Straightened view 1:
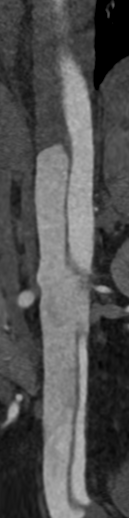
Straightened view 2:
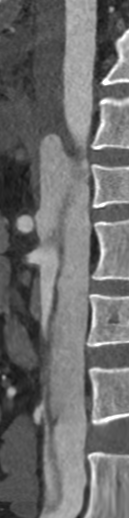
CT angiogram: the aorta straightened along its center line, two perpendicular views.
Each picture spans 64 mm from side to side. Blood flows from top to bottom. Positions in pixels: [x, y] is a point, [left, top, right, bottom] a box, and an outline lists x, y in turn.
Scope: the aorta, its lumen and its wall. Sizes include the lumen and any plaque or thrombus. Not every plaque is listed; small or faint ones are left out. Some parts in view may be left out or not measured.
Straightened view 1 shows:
Aorta from the descending thoracic part to the abdominal part [34, 0, 97, 517]: dissection, up to about 28 mm wide on this picture. True lumen: outline [83, 346, 86, 348, 87, 356, 84, 400, 84, 483, 89, 503, 74, 507, 84, 511, 79, 514, 69, 505, 73, 499, 70, 495, 71, 487, 68, 484, 71, 480, 68, 476, 74, 456, 75, 429, 73, 426, 79, 406, 78, 353]; outline [66, 54, 79, 67, 88, 90, 94, 152, 91, 272, 86, 275, 85, 282, 77, 285, 71, 281, 74, 269, 69, 263, 65, 197, 72, 146, 58, 63]. False lumen: [61, 309], about 300 HU. Non-calcified wall material: outline [34, 0, 50, 0, 51, 10, 61, 19, 63, 0, 95, 0, 90, 88, 70, 53, 62, 50, 57, 61, 70, 155, 58, 143, 41, 151, 37, 148]; [86, 508].
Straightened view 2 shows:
Aorta from the descending thoracic part to the abdominal part [31, 0, 96, 517]: dissection, up to about 30 mm wide on this picture. True lumen: [53, 481]; [79, 54]. False lumen: [68, 342]; [75, 124]. Non-calcified wall material: [50, 54]; [51, 421].
Summary:
Dissection of the descending aorta and abdominal aorta.